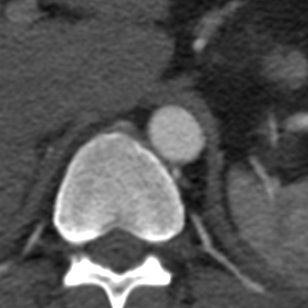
Axial CT angiography image of the aorta.
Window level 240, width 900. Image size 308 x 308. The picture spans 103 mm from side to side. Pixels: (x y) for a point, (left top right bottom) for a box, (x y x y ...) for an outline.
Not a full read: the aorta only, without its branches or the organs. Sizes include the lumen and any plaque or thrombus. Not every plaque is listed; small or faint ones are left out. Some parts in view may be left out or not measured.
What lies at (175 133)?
Patent lumen of the aorta.
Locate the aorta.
(150 106 203 159).
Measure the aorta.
Measuring 19 by 16 mm.
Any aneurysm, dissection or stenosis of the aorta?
Not aneurysmal, dissected or narrowed.
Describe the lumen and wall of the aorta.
Patent lumen: near 370 HU.